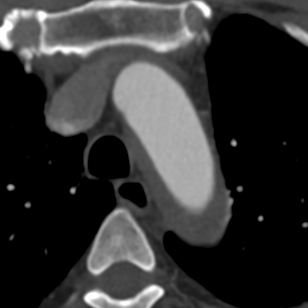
Axial CT angiogram image of the upper chest.
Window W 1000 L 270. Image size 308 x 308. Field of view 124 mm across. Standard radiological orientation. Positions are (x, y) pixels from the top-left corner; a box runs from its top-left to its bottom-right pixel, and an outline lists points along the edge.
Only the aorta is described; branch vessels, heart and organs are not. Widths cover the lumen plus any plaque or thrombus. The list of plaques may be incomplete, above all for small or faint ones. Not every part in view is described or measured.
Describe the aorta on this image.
Aortic arch outline (133, 62) (157, 65) (182, 87) (204, 134) (212, 142) (219, 160) (227, 202) (222, 230) (211, 240) (187, 239) (178, 232) (163, 217) (157, 200) (143, 177) (132, 140) (125, 129) (125, 117) (113, 100) (113, 87) (118, 74): single lumen, without aneurysm or stenosis, seen along its length, about 30 mm in width. Lumen: (163, 120). Non-calcified plaque or thrombus: (203, 225), about 60 HU.